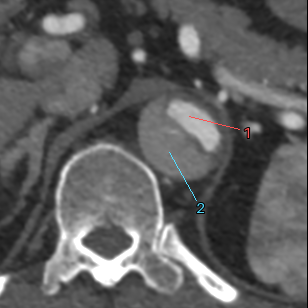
Transverse CT angiogram image through the aorta.
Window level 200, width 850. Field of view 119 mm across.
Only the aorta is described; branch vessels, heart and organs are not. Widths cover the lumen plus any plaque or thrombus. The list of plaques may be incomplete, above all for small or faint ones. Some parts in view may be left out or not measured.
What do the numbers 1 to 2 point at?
1. True lumen of the aorta.
2. False lumen of the aorta.
Dissection of the aorta.